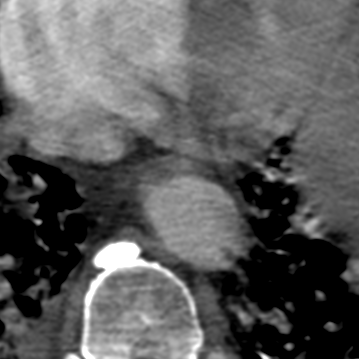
Transverse CT angiogram image through the chest.
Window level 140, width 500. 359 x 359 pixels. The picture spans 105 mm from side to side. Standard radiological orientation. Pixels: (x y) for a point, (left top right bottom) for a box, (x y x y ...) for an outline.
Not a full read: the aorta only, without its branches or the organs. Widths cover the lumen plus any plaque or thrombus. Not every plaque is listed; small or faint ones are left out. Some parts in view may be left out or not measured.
Findings:
Descending aorta (146 177 242 266): single lumen, without aneurysm or stenosis, short axis about 23 mm (oblique cut).
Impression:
No aneurysm, dissection or stenosis here.